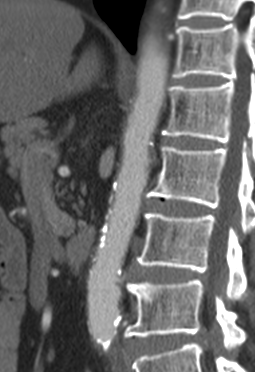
Sagittal CT angiography reformat of the abdominal aorta.
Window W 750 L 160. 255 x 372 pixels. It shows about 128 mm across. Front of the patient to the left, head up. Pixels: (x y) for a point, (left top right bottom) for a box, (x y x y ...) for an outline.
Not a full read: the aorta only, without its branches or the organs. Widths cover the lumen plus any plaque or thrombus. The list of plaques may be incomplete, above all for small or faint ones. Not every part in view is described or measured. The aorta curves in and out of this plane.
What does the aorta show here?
Aorta from the diaphragm to the abdominal part outline (149 49 165 59 162 96 149 133 154 144 146 147 145 184 120 262 119 324 110 348 102 348 87 328 88 281 115 202 114 181 122 172 133 97): no aneurysm, dissection or stenosis, cut off-center by this plane. Wall calcification: (104 229); (105 344); (115 184); (116 322); (119 272); (151 143).